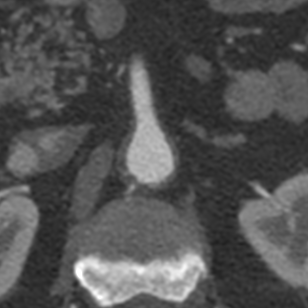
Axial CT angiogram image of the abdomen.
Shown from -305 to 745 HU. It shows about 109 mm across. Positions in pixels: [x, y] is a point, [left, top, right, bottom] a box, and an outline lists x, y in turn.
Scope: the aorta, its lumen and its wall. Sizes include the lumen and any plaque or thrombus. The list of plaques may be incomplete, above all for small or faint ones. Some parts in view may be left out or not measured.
Aorta:
Abdominal aorta [129, 130, 172, 182]: no aneurysm, dissection or stenosis, measuring 19 by 15 mm.
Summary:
No aneurysm, dissection or stenosis here.